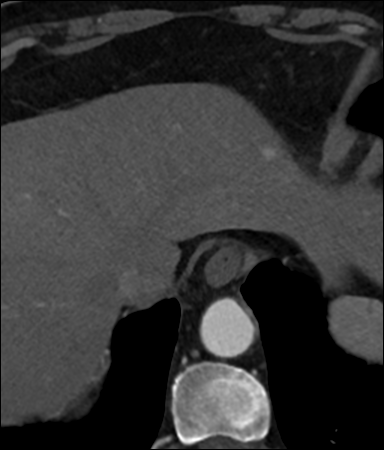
Axial CT angiogram image of the aorta.
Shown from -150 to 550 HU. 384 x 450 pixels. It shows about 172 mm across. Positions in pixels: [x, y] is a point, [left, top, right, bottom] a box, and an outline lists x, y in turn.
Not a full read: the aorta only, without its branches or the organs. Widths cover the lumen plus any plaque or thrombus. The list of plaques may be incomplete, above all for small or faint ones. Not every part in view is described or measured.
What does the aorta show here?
[{"segment": "aorta", "location": "outline [222, 300, 231, 300, 251, 324, 251, 339, 246, 347, 236, 354, 217, 354, 204, 342, 203, 319, 209, 309]", "finding": "single lumen, without aneurysm or stenosis", "size": "about 23 mm across"}]